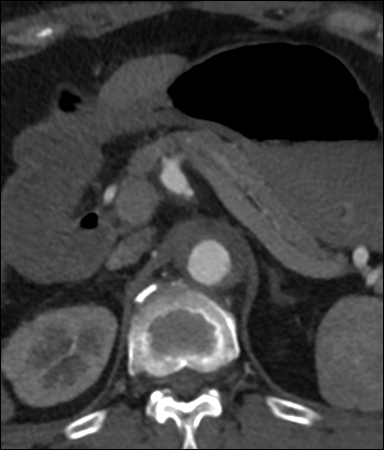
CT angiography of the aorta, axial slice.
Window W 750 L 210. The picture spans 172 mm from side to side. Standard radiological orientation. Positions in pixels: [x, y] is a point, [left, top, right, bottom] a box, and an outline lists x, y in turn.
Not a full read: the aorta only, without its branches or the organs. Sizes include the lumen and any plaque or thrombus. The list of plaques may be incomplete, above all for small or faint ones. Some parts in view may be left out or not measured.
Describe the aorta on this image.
Aorta: [176, 215, 248, 288]
- finding: non-enhancing thickening of the wall that narrows the lumen
- size: measuring 35 by 30 mm
- patent lumen: outline [204, 240, 219, 243, 228, 255, 228, 271, 212, 284, 198, 281, 188, 269, 192, 249], on the posterior side, taking 35% of the vessel's area, about 320 HU
- wall thickening: [201, 228], around most of the circumference